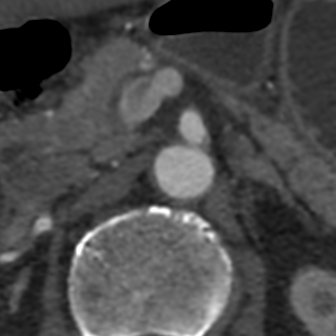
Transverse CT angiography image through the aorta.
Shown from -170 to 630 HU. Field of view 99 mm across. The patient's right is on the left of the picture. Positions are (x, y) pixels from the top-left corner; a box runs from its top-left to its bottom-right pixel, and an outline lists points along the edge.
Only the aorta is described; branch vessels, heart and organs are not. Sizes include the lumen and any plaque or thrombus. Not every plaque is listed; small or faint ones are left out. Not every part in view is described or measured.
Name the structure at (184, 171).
Lumen of the aorta.
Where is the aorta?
(154, 141)-(212, 197).
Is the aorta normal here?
No aneurysm, dissection or stenosis.
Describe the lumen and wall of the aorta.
Lumen: about 340 HU.
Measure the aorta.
18 x 17 mm.